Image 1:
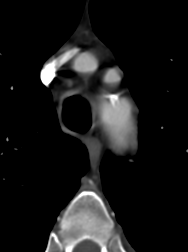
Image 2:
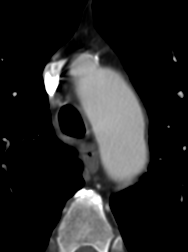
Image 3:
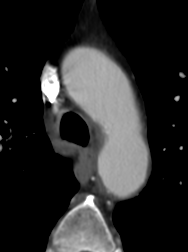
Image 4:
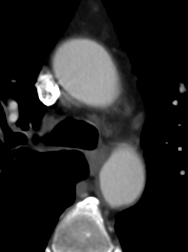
Consecutive axial CT angiogram images running from head to feet.
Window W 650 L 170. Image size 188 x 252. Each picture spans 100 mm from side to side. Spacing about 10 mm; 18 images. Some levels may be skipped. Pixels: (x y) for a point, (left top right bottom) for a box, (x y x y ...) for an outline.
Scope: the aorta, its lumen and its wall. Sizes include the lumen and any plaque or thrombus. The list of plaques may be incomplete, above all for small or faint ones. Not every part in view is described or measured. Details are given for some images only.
Image 3. Aortic arch outline (78 48 88 48 102 53 121 71 130 89 139 126 139 135 146 151 146 165 145 174 140 184 121 201 110 199 97 184 98 158 106 144 107 134 103 127 94 122 83 107 69 94 64 83 64 61): no aneurysm, dissection or stenosis, seen along its length, about 28 mm in width. Non-calcified wall material: (108 192).
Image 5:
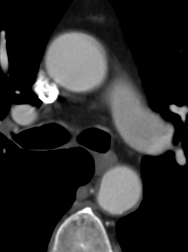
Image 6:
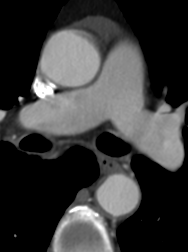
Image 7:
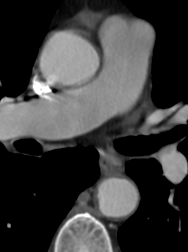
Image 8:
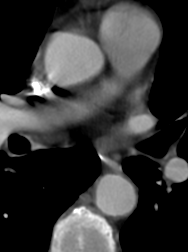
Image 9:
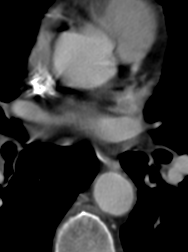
Image 5. Ascending aorta outline (69 33 79 33 89 37 96 44 102 57 102 78 90 88 69 89 58 83 49 74 46 59 50 46 59 37): single lumen, without aneurysm or stenosis, 32 x 29 mm. Descending aorta outline (117 167 125 167 130 170 136 176 139 184 136 200 122 214 112 213 102 208 95 200 95 187 98 180): no aneurysm, dissection or stenosis, about 24 mm across. Non-calcified wall material: (97 188), on the right side.
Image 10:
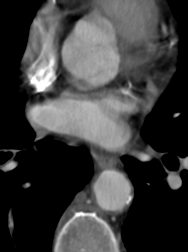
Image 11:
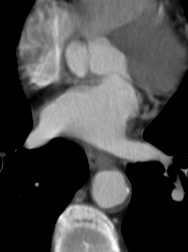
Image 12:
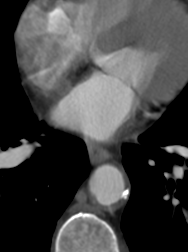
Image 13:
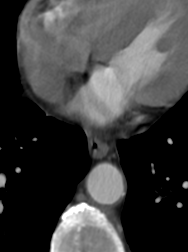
Image 10. Descending aorta outline (99 170 115 171 129 184 132 199 120 214 107 213 93 200 92 178): single lumen, without aneurysm or stenosis, measuring 25 by 20 mm. Lumen: (112 191). Non-calcified wall material: (96 177), on the right anterior side; (115 212), along the posterior wall. Calcified plaque: (129 198), on the left posterior side.
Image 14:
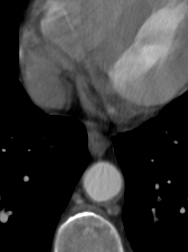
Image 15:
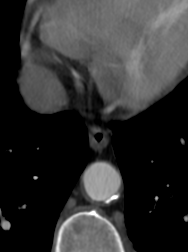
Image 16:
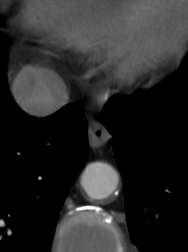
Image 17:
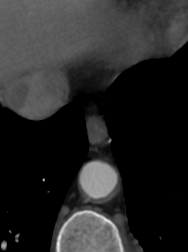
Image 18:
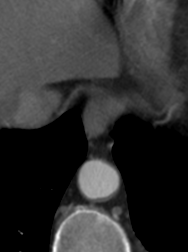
Image 16. Descending aorta outline (94 163 102 163 122 177 122 188 105 205 99 205 89 200 80 191 77 184 77 177): not aneurysmal, dissected or narrowed, diameter about 22 mm. Lumen: (99 180). Non-calcified wall material: (79 183), on the right side; (106 200), along the posterior wall.
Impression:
No aneurysm, dissection or stenosis on these images. Atherosclerosis, with calcified plaque and non-calcified plaque or thrombus.